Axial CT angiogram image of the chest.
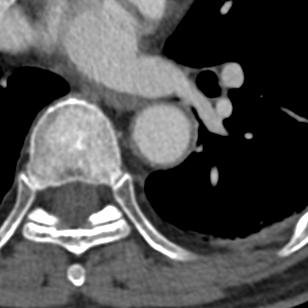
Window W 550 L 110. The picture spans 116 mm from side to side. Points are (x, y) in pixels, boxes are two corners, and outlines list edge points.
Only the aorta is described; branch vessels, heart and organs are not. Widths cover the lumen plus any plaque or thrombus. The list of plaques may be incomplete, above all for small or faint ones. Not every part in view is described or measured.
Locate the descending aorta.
Outline (154, 106) (176, 108) (189, 125) (187, 144) (172, 161) (149, 159) (134, 139) (136, 121).
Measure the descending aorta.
21 x 21 mm.
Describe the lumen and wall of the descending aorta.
Patent lumen: about 220 HU.
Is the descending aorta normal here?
Single lumen, without aneurysm or stenosis.